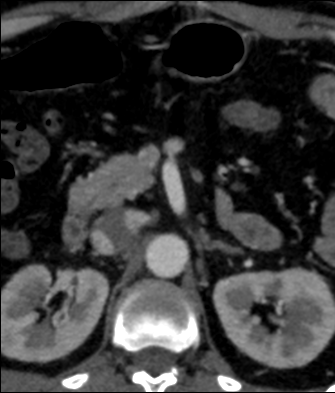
Axial CT angiography image of the aorta.
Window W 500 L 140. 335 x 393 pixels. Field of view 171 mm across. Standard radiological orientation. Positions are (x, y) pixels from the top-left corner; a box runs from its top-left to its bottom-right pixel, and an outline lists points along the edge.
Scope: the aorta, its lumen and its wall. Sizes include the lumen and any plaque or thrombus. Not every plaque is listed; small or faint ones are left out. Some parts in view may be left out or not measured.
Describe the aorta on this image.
Aorta: (148, 237)-(185, 274)
- finding: unremarkable
- size: measuring 20 by 19 mm